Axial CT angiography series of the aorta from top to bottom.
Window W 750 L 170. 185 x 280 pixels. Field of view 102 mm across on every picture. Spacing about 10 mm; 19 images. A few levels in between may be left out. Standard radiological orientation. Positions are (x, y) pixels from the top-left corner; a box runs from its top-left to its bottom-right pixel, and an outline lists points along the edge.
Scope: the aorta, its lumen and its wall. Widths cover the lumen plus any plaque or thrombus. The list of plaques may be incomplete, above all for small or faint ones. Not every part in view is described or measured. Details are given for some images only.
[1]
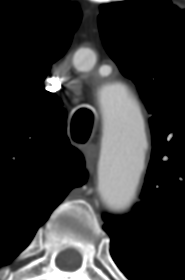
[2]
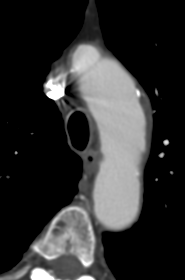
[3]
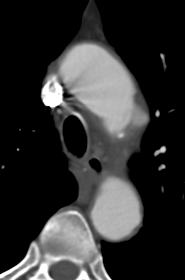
Image 3. Ascending aorta (61, 44)-(145, 143): no aneurysm, dissection or stenosis, cut lengthwise, about 29 mm wide. Non-calcified plaque or thrombus: (132, 130); (139, 102). Descending aorta (91, 178)-(139, 239): single lumen, without aneurysm or stenosis, short axis about 26 mm (oblique cut).
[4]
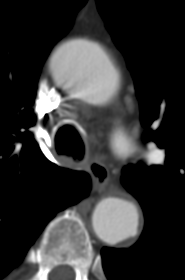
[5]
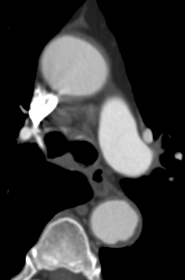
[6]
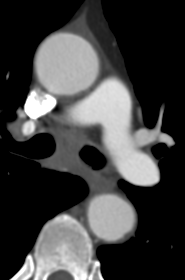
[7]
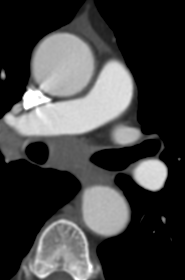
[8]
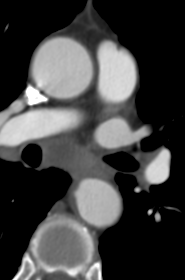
Image 7. Ascending aorta (34, 34)-(93, 95): no aneurysm, dissection or stenosis, diameter about 34 mm. Descending aorta (77, 185)-(127, 235): no aneurysm, dissection or stenosis, diameter about 28 mm. Non-calcified plaque or thrombus: (80, 215), along the right posterior wall.
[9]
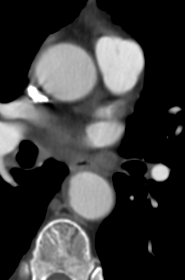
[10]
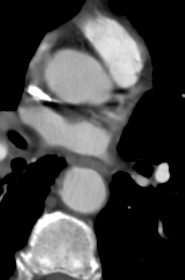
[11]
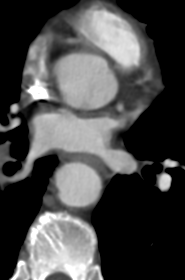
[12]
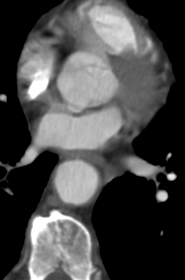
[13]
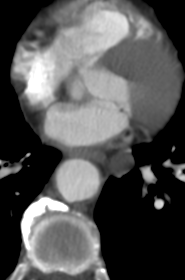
Image 11. Proximal ascending aorta (55, 54)-(116, 109): single lumen, without aneurysm or stenosis, diameter about 33 mm. Descending aorta (54, 163)-(100, 207): not aneurysmal, dissected or narrowed, about 25 mm across. Non-calcified plaque or thrombus: (56, 190), on the right posterior side.
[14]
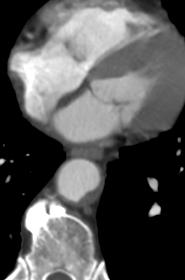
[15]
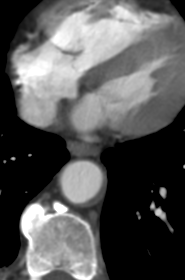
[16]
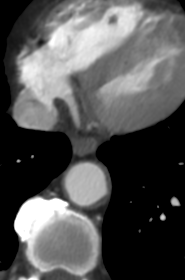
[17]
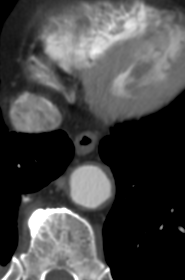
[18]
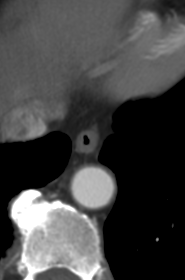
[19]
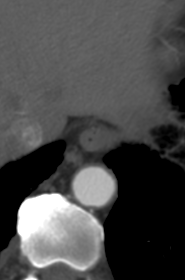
Image 14. Descending aorta (58, 159)-(100, 205): single lumen, without aneurysm or stenosis, diameter about 25 mm. Non-calcified plaque or thrombus: (90, 197), on the left posterior side.
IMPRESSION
In the parts described, no aneurysm, dissection or stenosis on these images. Non-calcified plaque or thrombus.